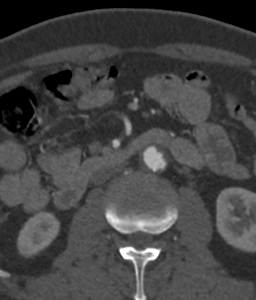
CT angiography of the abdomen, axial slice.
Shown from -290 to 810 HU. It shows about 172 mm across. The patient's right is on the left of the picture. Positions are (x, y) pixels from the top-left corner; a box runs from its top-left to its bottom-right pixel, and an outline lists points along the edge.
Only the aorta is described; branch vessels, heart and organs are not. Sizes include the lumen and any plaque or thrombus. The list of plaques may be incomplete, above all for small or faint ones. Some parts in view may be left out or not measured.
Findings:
Abdominal aorta (138, 146)-(165, 173): not aneurysmal, dissected or narrowed, diameter about 18 mm. Lumen: outline (152, 146) (162, 155) (161, 157) (165, 162) (162, 168) (156, 170) (150, 168) (144, 160) (143, 154) (145, 150). Non-calcified plaque or thrombus: outline (143, 148) (143, 160) (145, 164) (153, 170) (151, 173) (146, 171) (138, 160) (139, 153), along the right wall, near 60 HU.
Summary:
No aneurysm, dissection or stenosis here. Non-calcified plaque or thrombus.